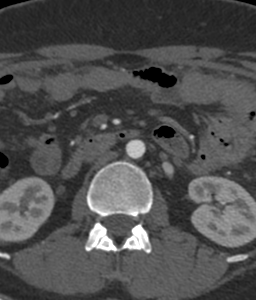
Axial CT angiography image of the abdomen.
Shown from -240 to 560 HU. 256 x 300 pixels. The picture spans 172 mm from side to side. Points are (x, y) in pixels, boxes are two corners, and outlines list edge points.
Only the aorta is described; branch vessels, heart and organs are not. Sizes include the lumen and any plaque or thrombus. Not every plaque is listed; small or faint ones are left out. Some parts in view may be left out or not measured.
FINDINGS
Abdominal aorta (128, 141)-(143, 156): normal, measuring 11 by 11 mm.
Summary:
Normal aorta here.